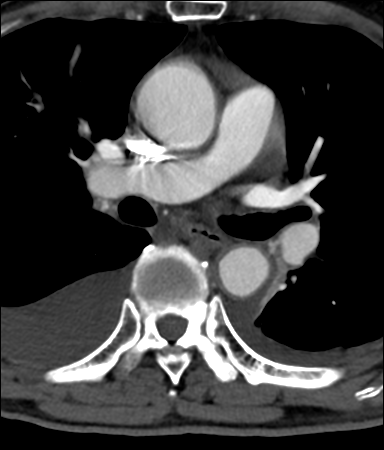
Transverse CT angiogram image through the chest.
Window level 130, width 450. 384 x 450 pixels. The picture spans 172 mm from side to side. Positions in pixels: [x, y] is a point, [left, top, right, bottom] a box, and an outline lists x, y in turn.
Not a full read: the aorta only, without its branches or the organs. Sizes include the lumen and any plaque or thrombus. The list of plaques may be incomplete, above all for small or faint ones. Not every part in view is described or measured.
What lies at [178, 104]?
Patent lumen of the proximal ascending aorta.
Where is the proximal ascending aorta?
[138, 63, 215, 149].
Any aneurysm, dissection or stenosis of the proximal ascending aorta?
Borderline in width, below aneurysm size; no dissection or stenosis.
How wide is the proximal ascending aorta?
39 x 34 mm.
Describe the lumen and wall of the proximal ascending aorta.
Patent lumen: about 240 HU.
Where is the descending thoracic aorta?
[212, 246, 267, 294].
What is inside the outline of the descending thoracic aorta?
Patent lumen: near 220 HU. Non-calcified plaque or thrombus: [215, 272], on the right side, near 50 HU.
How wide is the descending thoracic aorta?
26 x 22 mm.
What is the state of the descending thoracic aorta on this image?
No aneurysm, dissection or stenosis.